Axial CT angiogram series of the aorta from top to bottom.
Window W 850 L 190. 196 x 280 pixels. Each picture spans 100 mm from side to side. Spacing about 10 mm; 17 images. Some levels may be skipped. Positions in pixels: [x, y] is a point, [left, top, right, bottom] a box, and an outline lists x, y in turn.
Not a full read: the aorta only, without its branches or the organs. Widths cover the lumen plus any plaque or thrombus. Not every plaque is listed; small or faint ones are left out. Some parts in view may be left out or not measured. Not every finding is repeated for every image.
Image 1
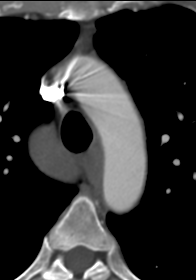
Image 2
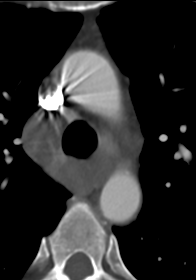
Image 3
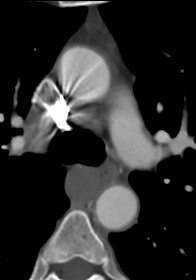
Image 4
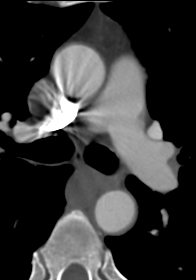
Image 1. Aortic arch outline [89, 59, 96, 59, 102, 63, 117, 78, 133, 104, 142, 129, 145, 176, 141, 192, 135, 202, 122, 211, 112, 209, 103, 198, 101, 138, 81, 103, 72, 94, 72, 88, 67, 81, 67, 75, 79, 64, 83, 64]: no aneurysm, dissection or stenosis, seen along its length, about 23 mm in width.
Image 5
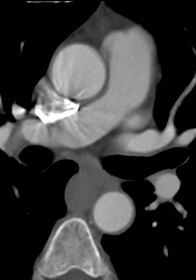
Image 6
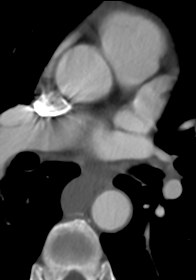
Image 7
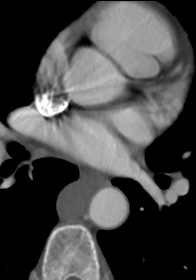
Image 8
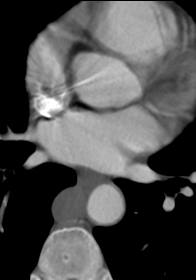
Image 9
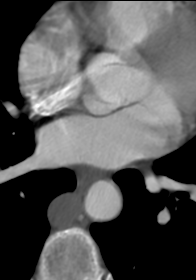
Image 7. Proximal ascending aorta outline [81, 49, 103, 49, 116, 56, 125, 83, 123, 91, 113, 100, 84, 106, 74, 102, 64, 91, 63, 78, 60, 75, 61, 67, 68, 58, 72, 58]: single lumen, without aneurysm or stenosis, about 31 mm across. Descending thoracic aorta outline [105, 187, 118, 189, 127, 204, 125, 217, 117, 225, 109, 228, 101, 227, 89, 217, 89, 204, 92, 197]: no aneurysm, dissection or stenosis, diameter about 20 mm.
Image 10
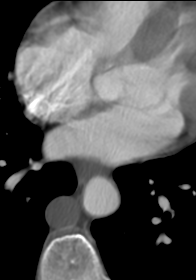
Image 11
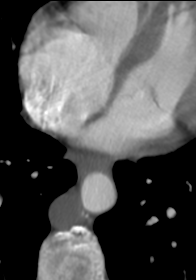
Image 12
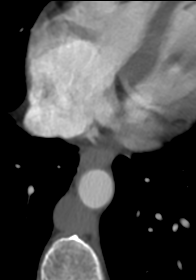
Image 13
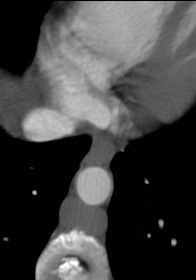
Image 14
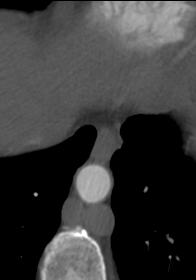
Image 12. Descending thoracic aorta outline [89, 168, 104, 170, 112, 179, 112, 195, 103, 206, 98, 208, 86, 206, 80, 200, 77, 190, 81, 175]: no aneurysm, dissection or stenosis, measuring 21 by 18 mm.
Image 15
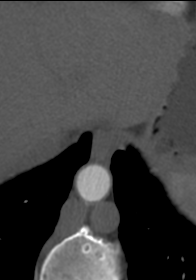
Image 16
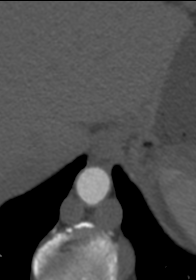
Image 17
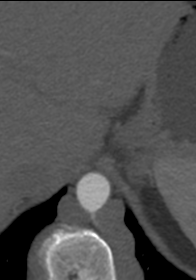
Image 16. Descending thoracic aorta outline [89, 167, 101, 168, 109, 178, 108, 191, 95, 204, 84, 202, 77, 192, 77, 179]: no aneurysm, dissection or stenosis, measuring 20 by 17 mm.
IMPRESSION
No aneurysm, dissection or stenosis on these images.